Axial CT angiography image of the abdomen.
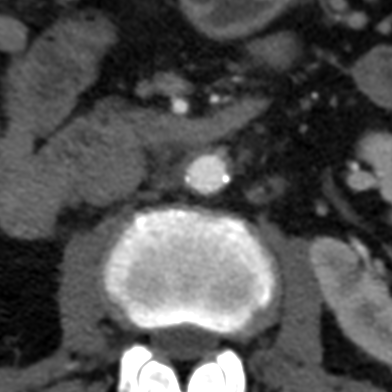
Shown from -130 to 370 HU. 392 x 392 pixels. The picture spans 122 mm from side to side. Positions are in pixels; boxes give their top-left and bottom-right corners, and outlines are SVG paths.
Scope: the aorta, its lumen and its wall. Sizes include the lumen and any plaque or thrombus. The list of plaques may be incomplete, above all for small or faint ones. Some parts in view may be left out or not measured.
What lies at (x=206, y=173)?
Lumen of the abdominal aorta.
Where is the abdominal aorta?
x1=180 y1=147 x2=233 y2=197.
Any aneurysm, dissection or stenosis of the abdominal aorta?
Single lumen, without aneurysm or stenosis.
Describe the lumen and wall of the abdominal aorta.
Lumen: outline M215 153L225 165L220 175L224 182L211 191H203L189 183L186 172L200 157Z, about 260 HU. Non-calcified plaque or thrombus: outline M204 147L217 150L200 156L190 167L183 166L191 153Z, along the right anterior wall, near 60 HU. Calcified plaque: (x=225, y=178), along the left wall.
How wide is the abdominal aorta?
About 16 mm across.